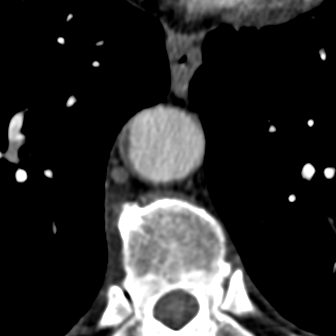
CT angiography of the chest, axial slice.
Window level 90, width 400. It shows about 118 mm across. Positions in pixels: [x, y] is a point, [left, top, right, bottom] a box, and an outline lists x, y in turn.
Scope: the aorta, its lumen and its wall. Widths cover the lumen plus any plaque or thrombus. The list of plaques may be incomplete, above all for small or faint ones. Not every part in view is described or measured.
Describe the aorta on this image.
Descending thoracic aorta: [124, 103, 205, 184]
- finding: single lumen, without aneurysm or stenosis
- size: about 29 mm across
- non-calcified wall material: [127, 143], on the right side, about 10 HU